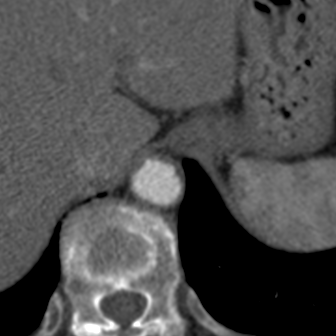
CT angiography of the aorta, axial slice.
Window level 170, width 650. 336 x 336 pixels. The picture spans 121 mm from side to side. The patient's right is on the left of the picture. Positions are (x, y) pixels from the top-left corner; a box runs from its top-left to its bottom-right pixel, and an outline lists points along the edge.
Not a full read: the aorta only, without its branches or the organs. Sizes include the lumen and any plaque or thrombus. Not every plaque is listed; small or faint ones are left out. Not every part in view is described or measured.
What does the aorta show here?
Aorta (134, 162)-(178, 204): single lumen, without aneurysm or stenosis, 17 x 15 mm.